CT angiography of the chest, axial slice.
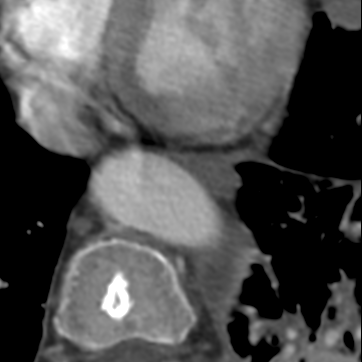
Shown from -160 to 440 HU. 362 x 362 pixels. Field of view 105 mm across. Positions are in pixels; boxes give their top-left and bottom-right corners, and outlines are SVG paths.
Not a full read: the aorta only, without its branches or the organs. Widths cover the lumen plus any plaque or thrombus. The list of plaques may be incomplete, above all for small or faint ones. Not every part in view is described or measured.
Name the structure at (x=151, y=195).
Patent lumen of the descending aorta.
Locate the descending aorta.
x1=93 y1=149 x2=218 y2=245.
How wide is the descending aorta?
Cut lengthwise, about 22 mm wide.
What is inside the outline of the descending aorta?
Patent lumen: about 230 HU.
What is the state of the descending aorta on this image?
No aneurysm, dissection or stenosis.